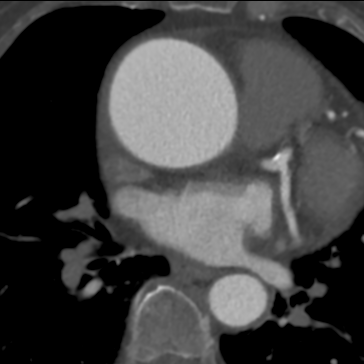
Transverse CT angiography image through the chest.
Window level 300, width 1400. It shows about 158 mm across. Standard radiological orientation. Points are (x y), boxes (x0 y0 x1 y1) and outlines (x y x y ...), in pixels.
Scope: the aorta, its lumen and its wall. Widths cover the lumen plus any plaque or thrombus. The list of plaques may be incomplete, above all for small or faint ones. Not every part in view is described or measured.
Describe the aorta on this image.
Proximal ascending aorta outline (162 37 186 40 211 54 227 73 236 96 237 124 231 143 211 160 188 167 163 167 140 160 121 144 110 124 109 90 118 65 124 56 140 43): aneurysmal, measuring 59 by 55 mm.
Descending aorta outline (236 273 257 278 267 294 265 309 250 323 242 326 220 322 212 314 208 302 208 293 214 283 226 275): not aneurysmal, dissected or narrowed, about 25 mm across. Lumen: near 550 HU.